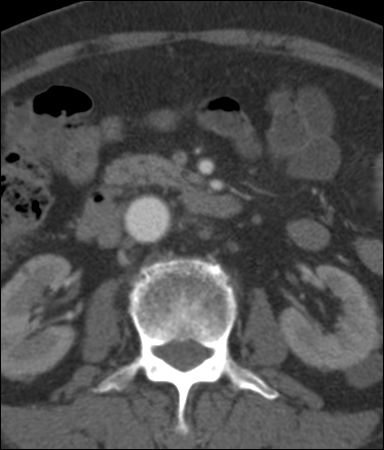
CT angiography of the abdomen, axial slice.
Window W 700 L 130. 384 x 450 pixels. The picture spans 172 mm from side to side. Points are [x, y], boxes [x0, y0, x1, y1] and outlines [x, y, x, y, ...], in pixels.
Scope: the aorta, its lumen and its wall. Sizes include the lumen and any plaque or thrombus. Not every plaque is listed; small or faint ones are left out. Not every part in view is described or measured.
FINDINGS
Abdominal aorta [126, 197, 171, 242]: not aneurysmal, dissected or narrowed, 20 x 20 mm.
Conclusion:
No aneurysm, dissection or stenosis here.